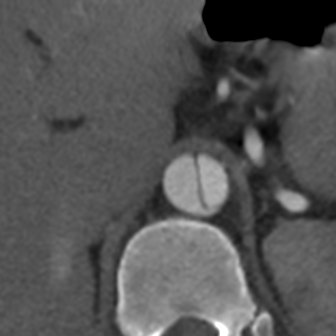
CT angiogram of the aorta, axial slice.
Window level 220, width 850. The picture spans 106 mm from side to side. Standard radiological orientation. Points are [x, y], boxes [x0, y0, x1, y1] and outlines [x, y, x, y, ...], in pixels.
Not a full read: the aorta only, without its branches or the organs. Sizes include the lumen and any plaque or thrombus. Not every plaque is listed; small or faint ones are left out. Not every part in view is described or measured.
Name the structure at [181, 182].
False lumen of the aorta.
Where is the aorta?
Outline [181, 157, 208, 157, 223, 168, 227, 192, 210, 213, 181, 209, 166, 194, 166, 170].
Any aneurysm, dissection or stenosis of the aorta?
Dissection.
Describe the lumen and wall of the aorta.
True lumen: outline [199, 157, 216, 161, 223, 168, 227, 183, 225, 198, 210, 213, 206, 212, 207, 204, 200, 189], along the left wall. False lumen: outline [181, 157, 190, 157, 199, 174, 195, 213, 175, 205, 164, 187, 168, 166], along the right wall, about 310 HU.
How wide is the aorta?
Measuring 20 by 18 mm.